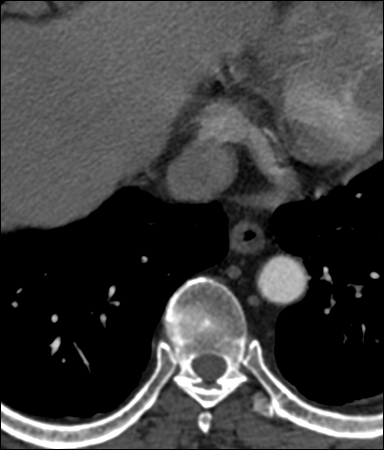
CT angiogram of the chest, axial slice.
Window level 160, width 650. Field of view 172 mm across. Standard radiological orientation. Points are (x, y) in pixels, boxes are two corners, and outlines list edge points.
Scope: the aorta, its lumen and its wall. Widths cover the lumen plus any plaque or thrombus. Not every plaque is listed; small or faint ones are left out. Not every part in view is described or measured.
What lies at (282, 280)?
Patent lumen of the descending thoracic aorta.
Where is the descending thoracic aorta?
(261, 258)-(303, 300).
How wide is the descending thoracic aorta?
20 x 19 mm.
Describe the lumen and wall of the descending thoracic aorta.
Patent lumen: about 290 HU.
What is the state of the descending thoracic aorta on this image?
Not aneurysmal, dissected or narrowed.